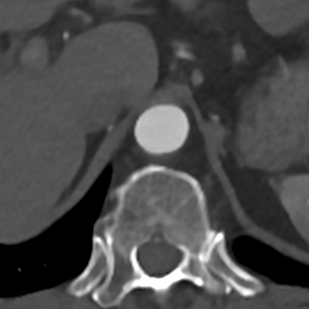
CT angiography of the aorta, axial slice.
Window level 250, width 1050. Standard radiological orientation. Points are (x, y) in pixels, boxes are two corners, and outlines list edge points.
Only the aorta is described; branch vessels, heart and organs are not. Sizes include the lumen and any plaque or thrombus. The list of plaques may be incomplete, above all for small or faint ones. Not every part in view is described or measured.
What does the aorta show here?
Aorta outline (155, 107) (175, 107) (186, 118) (184, 140) (167, 152) (152, 152) (137, 140) (137, 121): not aneurysmal, dissected or narrowed.